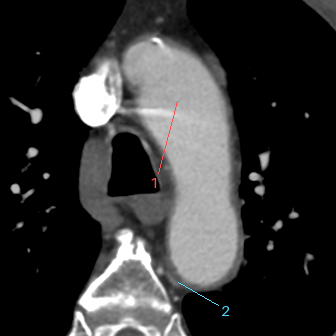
CT angiogram of the upper chest, axial slice.
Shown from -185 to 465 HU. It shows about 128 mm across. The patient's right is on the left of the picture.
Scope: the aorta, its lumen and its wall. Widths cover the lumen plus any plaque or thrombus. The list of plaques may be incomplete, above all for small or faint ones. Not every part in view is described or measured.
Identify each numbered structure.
1. Patent lumen of the aortic arch.
2. Non-calcified wall material in the aortic arch.
No aneurysm, dissection or stenosis here. Atherosclerosis, with non-calcified plaque or thrombus.